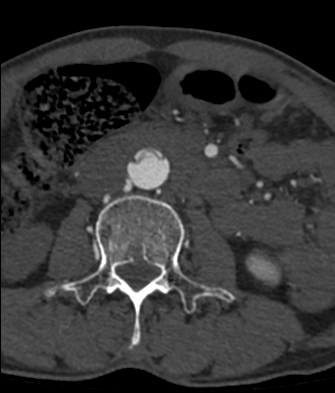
Transverse CT angiography image through the abdomen.
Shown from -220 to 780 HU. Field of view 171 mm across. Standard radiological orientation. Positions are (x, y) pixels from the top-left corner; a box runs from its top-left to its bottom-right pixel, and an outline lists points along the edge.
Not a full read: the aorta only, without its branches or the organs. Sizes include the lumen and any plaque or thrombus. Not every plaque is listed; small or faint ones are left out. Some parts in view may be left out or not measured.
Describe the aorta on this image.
Abdominal aorta: (127, 151)-(168, 189)
- finding: dissection
- size: measuring 21 by 20 mm
- true lumen: (139, 155), on the right anterior side, near 400 HU
- false lumen: (150, 173), about 490 HU